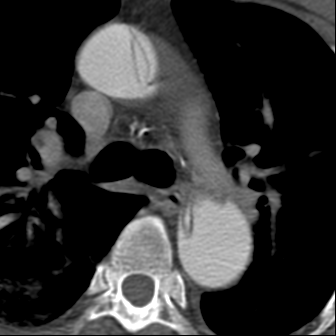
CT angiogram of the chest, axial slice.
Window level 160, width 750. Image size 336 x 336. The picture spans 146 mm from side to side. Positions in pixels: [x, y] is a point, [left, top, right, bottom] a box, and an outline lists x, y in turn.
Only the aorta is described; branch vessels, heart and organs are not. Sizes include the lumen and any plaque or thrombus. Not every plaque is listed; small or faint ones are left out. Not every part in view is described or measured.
FINDINGS
Ascending aorta [78, 24, 156, 97]: dissection, with two lumens, diameter about 34 mm. True lumen: [145, 59], along the left wall. False lumen: [108, 62], near 310 HU.
Descending aorta [177, 196, 250, 286]: dissection, with two lumens, short axis about 32 mm (oblique cut). True lumen: outline [189, 205, 192, 206, 192, 219, 188, 221, 186, 229, 183, 227, 182, 217, 185, 216], on the right anterior side, near 230 HU. False lumen: [217, 248], nearly circumferential, near 310 HU.
Conclusion:
Dissection of the ascending aorta and descending aorta. The ascending aorta is involved: Stanford type A.